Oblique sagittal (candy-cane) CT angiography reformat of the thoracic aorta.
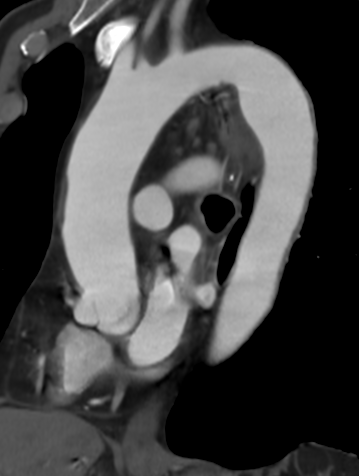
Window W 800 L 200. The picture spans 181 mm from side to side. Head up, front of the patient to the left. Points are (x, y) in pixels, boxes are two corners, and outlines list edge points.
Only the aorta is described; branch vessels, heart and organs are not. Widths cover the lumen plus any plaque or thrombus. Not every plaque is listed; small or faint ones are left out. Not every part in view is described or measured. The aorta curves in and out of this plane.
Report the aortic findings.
Aorta from the ascending part to the descending thoracic part outline (211, 47) (253, 47) (273, 56) (297, 81) (313, 129) (308, 187) (270, 301) (248, 333) (221, 355) (215, 348) (221, 306) (265, 177) (264, 149) (234, 83) (222, 80) (189, 95) (159, 126) (139, 162) (126, 203) (136, 279) (75, 279) (63, 237) (72, 146) (113, 65) (158, 66) (174, 51): mild dilatation in the descending part.